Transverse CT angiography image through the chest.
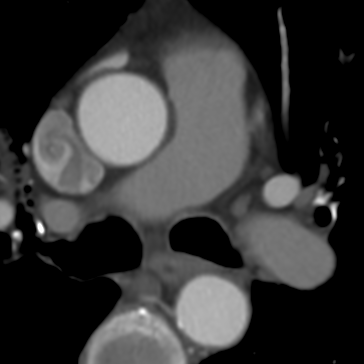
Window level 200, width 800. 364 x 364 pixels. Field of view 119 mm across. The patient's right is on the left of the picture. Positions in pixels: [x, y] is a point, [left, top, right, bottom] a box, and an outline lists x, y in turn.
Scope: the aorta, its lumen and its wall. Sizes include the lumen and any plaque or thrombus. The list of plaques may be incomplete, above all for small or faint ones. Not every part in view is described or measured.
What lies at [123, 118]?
Lumen of the ascending aorta.
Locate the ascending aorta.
[82, 77, 165, 162].
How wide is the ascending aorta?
About 28 mm across.
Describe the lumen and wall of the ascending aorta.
Lumen: near 340 HU.
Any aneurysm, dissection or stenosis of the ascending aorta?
Single lumen, without aneurysm or stenosis.
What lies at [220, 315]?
Lumen of the descending thoracic aorta.
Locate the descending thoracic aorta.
[178, 278, 244, 343].
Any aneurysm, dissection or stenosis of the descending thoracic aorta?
Single lumen, without aneurysm or stenosis.
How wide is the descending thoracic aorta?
Diameter about 22 mm.
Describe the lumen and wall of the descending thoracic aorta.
Lumen: near 350 HU.